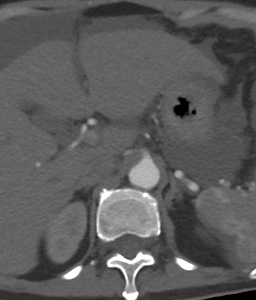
Axial CT angiogram image of the aorta.
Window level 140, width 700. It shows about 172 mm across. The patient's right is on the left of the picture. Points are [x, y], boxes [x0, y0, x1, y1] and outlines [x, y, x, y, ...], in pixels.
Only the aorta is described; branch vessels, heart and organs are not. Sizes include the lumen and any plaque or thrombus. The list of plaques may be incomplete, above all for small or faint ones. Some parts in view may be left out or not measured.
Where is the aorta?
[130, 157, 159, 187].
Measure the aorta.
Measuring 20 by 18 mm.
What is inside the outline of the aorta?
Lumen: about 280 HU.
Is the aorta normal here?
Normal.